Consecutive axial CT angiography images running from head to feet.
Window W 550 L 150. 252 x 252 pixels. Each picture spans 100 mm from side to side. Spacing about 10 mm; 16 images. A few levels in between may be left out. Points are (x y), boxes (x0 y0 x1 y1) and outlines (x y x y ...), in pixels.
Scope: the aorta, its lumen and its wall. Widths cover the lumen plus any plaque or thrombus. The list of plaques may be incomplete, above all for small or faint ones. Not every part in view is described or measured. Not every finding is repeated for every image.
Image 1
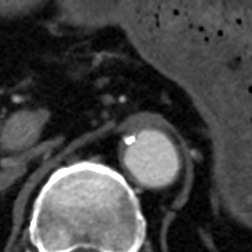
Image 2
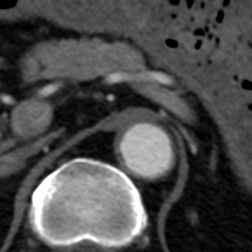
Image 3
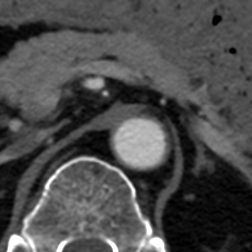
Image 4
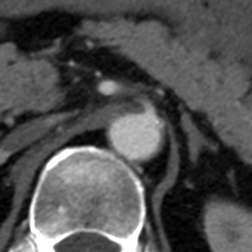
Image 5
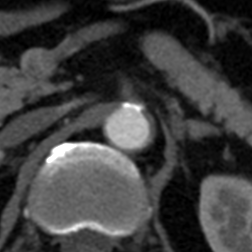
Image 1. Aorta outline (134 125 149 125 171 144 175 153 176 170 154 190 146 190 129 180 118 166 117 147): single lumen, without aneurysm or stenosis, 26 x 22 mm. Patent lumen: (153 161). Non-calcified wall material: (122 151), on the right side. Wall calcification: (130 140), on the right anterior side.
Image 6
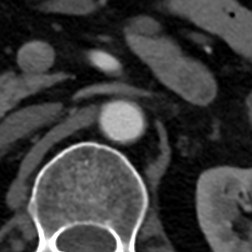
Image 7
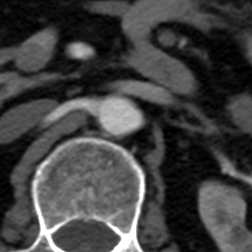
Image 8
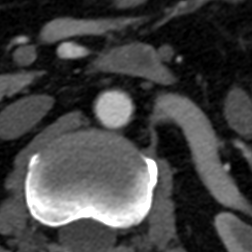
Image 7. Abdominal aorta outline (110 98 124 100 138 112 138 120 131 129 112 133 103 125 100 112): not aneurysmal, dissected or narrowed, measuring 15 by 14 mm.
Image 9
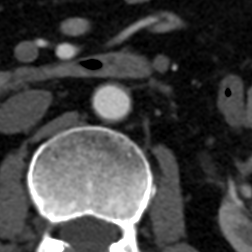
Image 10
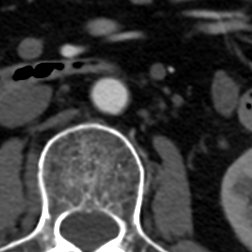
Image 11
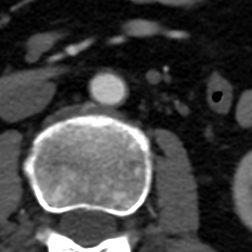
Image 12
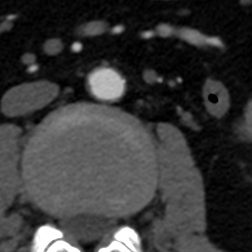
Image 9. Abdominal aorta outline (112 83 128 85 133 92 133 103 120 116 107 117 95 107 95 97 102 88): not aneurysmal, dissected or narrowed, 16 x 13 mm. Patent lumen: (111 102). Non-calcified wall material: (126 89), along the left anterior wall.
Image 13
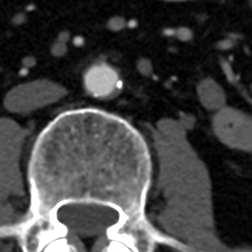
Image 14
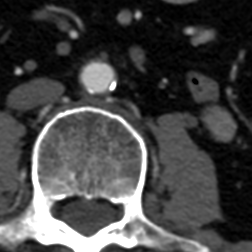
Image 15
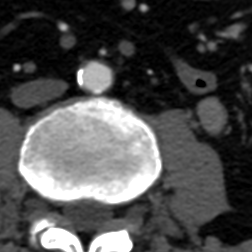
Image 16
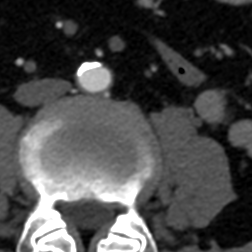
Image 13. Abdominal aorta outline (95 66 109 66 121 73 121 88 106 101 99 101 86 86 86 73): single lumen, without aneurysm or stenosis, about 14 mm across. Patent lumen: (100 79). Non-calcified wall material: (103 98), on the posterior side. Wall calcification: (119 84), along the left wall.
Summary:
No aneurysm, dissection or stenosis on these images. Atherosclerosis, with calcified and non-calcified wall material.